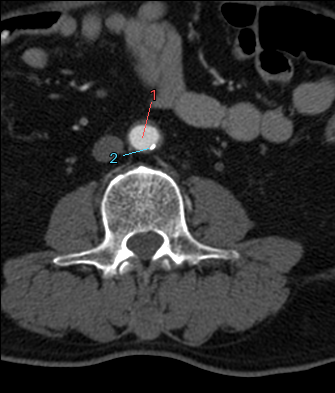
CT angiography of the abdomen, axial slice.
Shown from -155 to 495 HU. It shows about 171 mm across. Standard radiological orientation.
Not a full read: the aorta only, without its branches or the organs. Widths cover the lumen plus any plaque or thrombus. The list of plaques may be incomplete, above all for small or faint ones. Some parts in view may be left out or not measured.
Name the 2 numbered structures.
1. Patent lumen of the abdominal aorta.
2. Wall calcification in the abdominal aorta.
No aneurysm, dissection or stenosis here. Atherosclerosis, with aortic wall calcification.